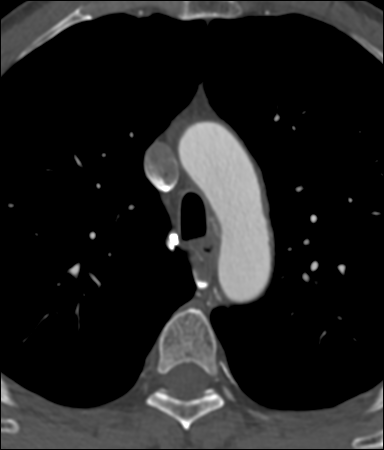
Axial CT angiography image of the upper chest.
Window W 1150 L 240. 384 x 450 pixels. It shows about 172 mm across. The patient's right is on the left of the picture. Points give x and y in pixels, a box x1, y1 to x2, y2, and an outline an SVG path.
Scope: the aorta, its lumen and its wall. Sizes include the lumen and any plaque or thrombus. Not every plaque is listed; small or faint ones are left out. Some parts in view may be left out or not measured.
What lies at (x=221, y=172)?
Contrast-filled lumen of the aortic arch.
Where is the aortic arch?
Outline M201 122L218 123L233 135L255 168L263 188L267 219L272 227L269 273L263 288L251 299L234 300L225 294L218 272L221 224L204 192L189 176L180 161V138L189 126Z.
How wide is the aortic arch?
Cut lengthwise, about 26 mm wide.
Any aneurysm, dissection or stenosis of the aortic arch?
Single lumen, without aneurysm or stenosis.
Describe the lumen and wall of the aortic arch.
Contrast-filled lumen: about 470 HU.